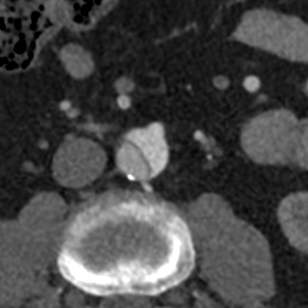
Transverse CT angiogram image through the abdomen.
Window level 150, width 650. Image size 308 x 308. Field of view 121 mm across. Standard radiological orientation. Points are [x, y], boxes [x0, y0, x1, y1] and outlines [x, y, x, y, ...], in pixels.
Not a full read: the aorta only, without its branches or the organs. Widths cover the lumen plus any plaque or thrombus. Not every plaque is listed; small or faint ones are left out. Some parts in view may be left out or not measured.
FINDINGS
Abdominal aorta [118, 130, 167, 178]: dissection, measuring 21 by 19 mm. True lumen: outline [126, 143, 136, 149, 128, 153, 138, 154, 146, 166, 144, 178, 120, 168, 118, 152], on the right posterior side, about 190 HU. False lumen: outline [132, 130, 153, 130, 165, 140, 167, 161, 163, 168, 149, 165, 142, 149, 127, 139], along the left anterior wall, about 280 HU. Calcified plaque: [130, 177], on the right posterior side.
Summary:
Dissection of the abdominal aorta. Aortic wall calcification.